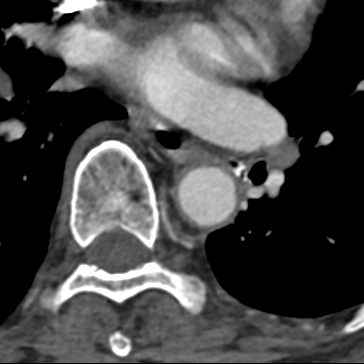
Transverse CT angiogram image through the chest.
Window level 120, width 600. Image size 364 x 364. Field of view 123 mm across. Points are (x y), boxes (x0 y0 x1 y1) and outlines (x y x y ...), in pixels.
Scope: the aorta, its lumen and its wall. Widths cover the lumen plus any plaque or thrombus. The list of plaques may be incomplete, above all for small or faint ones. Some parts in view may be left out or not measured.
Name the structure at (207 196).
Contrast-filled lumen of the descending aorta.
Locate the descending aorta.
(176 160 244 228).
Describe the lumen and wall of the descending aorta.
Contrast-filled lumen: outline (208 168 216 168 232 182 234 204 222 220 200 224 182 206 180 186 190 172), about 250 HU. Non-calcified plaque or thrombus: (239 186), on the left anterior side.
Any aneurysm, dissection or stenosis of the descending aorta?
Single lumen, without aneurysm or stenosis.
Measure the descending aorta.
Diameter about 24 mm.